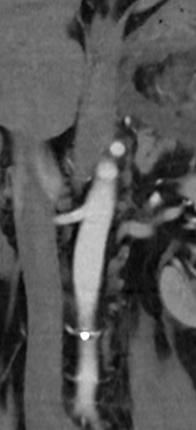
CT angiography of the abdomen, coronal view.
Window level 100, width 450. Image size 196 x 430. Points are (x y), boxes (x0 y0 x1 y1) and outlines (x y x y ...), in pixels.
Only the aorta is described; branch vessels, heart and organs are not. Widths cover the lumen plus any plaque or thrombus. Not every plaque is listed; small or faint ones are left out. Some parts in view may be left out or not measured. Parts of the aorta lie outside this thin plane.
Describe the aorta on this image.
Abdominal aorta outline (100 181 111 187 112 204 104 235 95 296 91 304 89 320 84 329 82 327 86 324 81 318 75 283 76 247 85 221 81 216 81 211 88 203 93 190 98 188): no aneurysm, dissection or stenosis, cut off-center by this plane.
Abdominal aorta outline (84 331 94 332 89 333 87 339 90 341 96 381 92 384 90 392 89 410 86 404 80 404 80 381 78 379 83 368 81 361 86 348 85 341 78 335): single lumen, without aneurysm or stenosis, cut off-center by this plane. Wall calcification: (84 336).